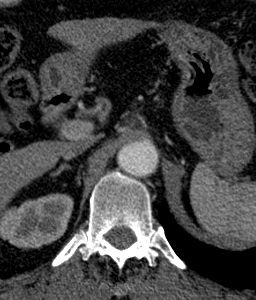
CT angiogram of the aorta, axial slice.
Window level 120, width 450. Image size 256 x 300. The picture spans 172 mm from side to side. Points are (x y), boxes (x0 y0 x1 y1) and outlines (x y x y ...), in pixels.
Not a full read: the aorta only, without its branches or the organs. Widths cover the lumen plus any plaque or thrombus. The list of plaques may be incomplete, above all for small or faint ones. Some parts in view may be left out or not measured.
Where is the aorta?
(119 141 156 175).
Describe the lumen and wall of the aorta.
Lumen: near 200 HU.
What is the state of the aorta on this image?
Not aneurysmal, dissected or narrowed.
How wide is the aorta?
26 x 23 mm.